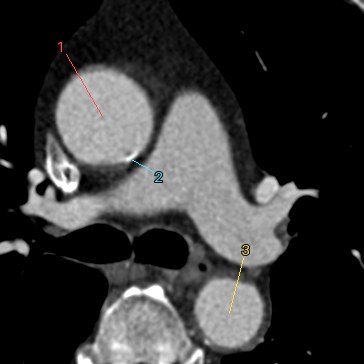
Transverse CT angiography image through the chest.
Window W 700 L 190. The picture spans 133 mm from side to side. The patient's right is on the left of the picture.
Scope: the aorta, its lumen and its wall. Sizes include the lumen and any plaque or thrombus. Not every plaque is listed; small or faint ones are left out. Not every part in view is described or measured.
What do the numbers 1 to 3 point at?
1. Contrast-filled lumen of the ascending aorta.
2. Wall calcification in the ascending aorta.
3. Contrast-filled lumen of the descending aorta.
Borderline calibre of the ascending aorta. Atherosclerosis, with calcified plaque.